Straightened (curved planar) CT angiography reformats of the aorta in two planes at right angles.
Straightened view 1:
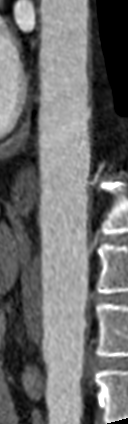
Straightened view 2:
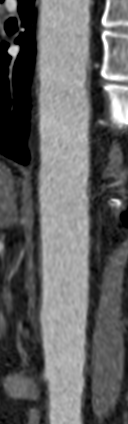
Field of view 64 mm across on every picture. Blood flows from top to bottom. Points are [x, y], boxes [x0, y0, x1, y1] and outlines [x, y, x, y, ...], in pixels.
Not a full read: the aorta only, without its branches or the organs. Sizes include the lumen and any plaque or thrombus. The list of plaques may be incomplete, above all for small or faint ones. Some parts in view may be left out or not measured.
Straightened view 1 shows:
Aorta from the descending thoracic part to the abdominal part [37, 0, 92, 423]: not aneurysmal, dissected or narrowed, greatest width here about 24 mm.
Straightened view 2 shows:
Aorta from the descending thoracic part to the abdominal part [36, 0, 91, 423]: no aneurysm, dissection or stenosis, greatest width here about 24 mm. Non-calcified plaque or thrombus: [47, 407]; [47, 420].
Summary:
No aneurysm, dissection or stenosis here. Atherosclerosis, with non-calcified plaque or thrombus.